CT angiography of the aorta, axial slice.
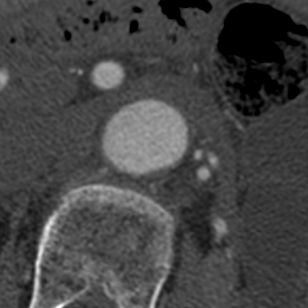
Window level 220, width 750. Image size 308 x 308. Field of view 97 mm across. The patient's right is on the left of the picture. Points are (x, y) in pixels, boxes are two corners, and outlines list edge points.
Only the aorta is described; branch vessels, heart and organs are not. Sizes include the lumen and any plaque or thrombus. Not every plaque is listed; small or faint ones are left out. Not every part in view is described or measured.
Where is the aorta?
Outline (136, 101) (162, 101) (184, 121) (186, 148) (170, 166) (134, 174) (119, 170) (106, 157) (106, 125) (120, 109).
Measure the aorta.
About 25 mm across.
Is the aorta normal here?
Single lumen, without aneurysm or stenosis.
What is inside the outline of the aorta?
Patent lumen: about 280 HU.